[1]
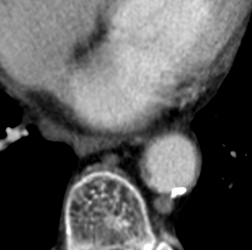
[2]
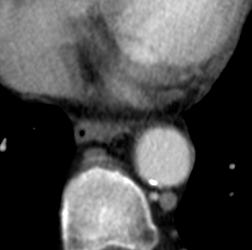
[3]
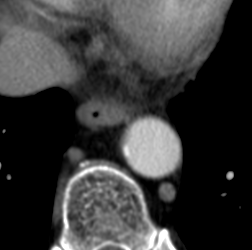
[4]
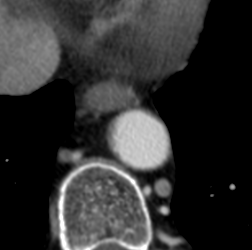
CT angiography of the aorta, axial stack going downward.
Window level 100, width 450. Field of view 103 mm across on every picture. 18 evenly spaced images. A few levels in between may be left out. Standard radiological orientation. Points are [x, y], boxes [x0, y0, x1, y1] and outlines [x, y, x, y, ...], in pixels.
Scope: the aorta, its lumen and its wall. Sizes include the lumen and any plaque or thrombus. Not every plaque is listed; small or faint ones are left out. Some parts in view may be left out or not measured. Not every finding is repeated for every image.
Image 2. Descending aorta [134, 128, 190, 185]: single lumen, without aneurysm or stenosis, about 24 mm across. Calcified plaque: [153, 182], along the right posterior wall.
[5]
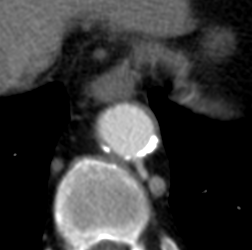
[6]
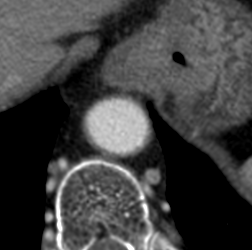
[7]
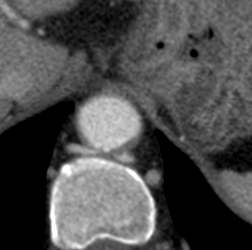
Image 7. Aorta [77, 97, 140, 151]: no aneurysm, dissection or stenosis, 27 x 23 mm.
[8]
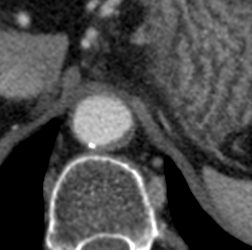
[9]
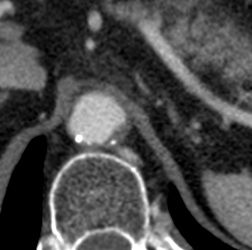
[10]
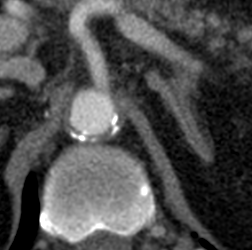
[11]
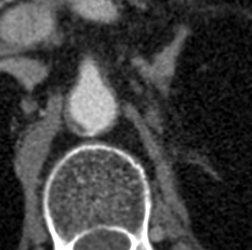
Image 11. Aorta [66, 77, 114, 133]: single lumen, without aneurysm or stenosis, measuring 23 by 20 mm. Non-calcified plaque or thrombus: [76, 125], along the right posterior wall.
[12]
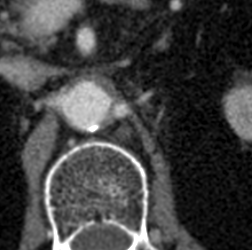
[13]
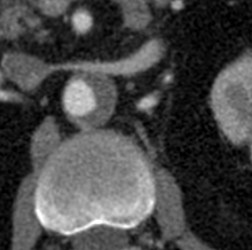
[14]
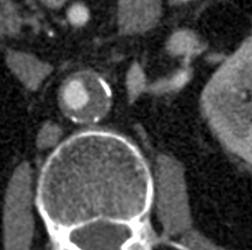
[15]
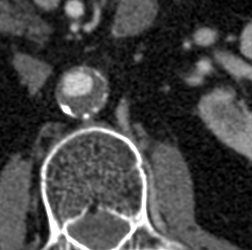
Image 15. Abdominal aorta [57, 69, 105, 117]: luminal narrowing, about 20 mm across. Patent lumen: [78, 84], on the anterior side, 25% of the cross-section. Non-calcified plaque or thrombus: [80, 103]. Calcified plaque: [66, 109], along the right posterior wall; [86, 116], on the posterior side.
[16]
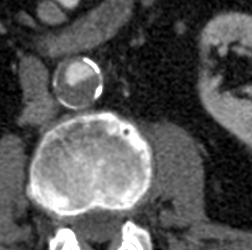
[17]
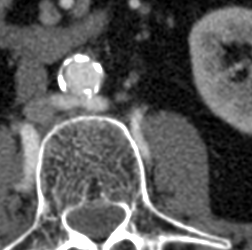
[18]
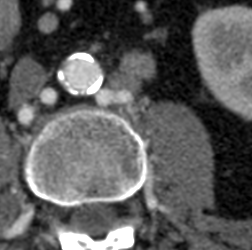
Image 17. Abdominal aorta [57, 52, 102, 97]: stenosis, measuring 19 by 18 mm. Patent lumen: [80, 76], taking 40% of the vessel's area. Calcified plaque: [62, 84], on the right posterior side; [98, 67], along the left anterior wall.
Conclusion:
Stenosis of the abdominal aorta, seen from images 13 to 18. Calcified plaque and non-calcified plaque or thrombus.